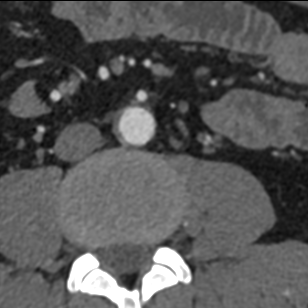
Axial CT angiogram image of the abdomen.
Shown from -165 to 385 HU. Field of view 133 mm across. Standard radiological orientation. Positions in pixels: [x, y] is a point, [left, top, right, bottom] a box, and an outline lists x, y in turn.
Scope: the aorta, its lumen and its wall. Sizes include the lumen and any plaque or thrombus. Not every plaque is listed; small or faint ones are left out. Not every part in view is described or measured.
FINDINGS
Abdominal aorta [114, 107, 153, 143]: not aneurysmal, dissected or narrowed, about 17 mm across. Non-calcified plaque or thrombus: outline [122, 108, 124, 113, 119, 121, 119, 130, 122, 133, 120, 138, 114, 132, 114, 116], on the right side.
Impression:
No aneurysm, dissection or stenosis here. Atherosclerosis, with non-calcified plaque or thrombus.